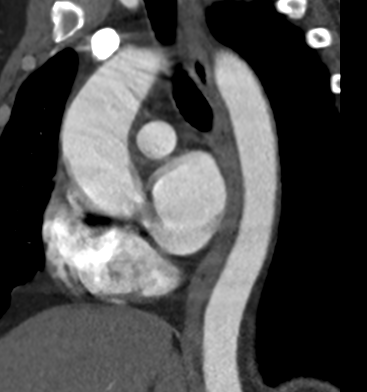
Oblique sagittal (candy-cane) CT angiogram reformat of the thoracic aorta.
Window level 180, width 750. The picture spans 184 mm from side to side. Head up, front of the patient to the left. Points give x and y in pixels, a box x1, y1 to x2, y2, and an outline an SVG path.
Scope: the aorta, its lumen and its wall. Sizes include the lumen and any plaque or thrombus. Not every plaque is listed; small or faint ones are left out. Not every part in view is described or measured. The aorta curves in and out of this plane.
FINDINGS
Ascending aorta outline M128 46L150 50L157 53L162 59L154 74V80L139 102L127 133L126 147L132 166L130 174L138 180H74L63 157L62 130L67 112L87 80L105 60L109 59L107 57L115 55Z: no aneurysm, dissection or stenosis, greatest width here about 32 mm.
Aorta from the descending thoracic part to the diaphragm outline M221 52L233 55L242 61L253 76L267 106L275 150V189L272 202L274 209L269 239L262 263L241 311L236 336L235 361L240 391L207 390L202 346L206 309L213 289L239 236L246 193L230 111L215 79L217 55Z: normal, only partly in this plane.
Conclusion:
No aneurysm, dissection or stenosis here.